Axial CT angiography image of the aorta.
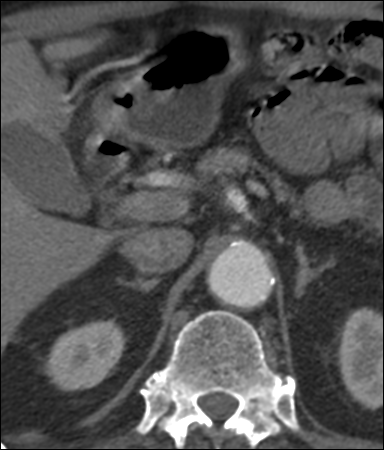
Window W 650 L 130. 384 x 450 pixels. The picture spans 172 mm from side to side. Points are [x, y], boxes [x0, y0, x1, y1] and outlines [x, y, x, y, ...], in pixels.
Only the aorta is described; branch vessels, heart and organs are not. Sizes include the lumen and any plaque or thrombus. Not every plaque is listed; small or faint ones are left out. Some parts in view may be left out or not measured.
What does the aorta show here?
Aorta outline [237, 242, 247, 242, 262, 251, 269, 258, 278, 276, 278, 284, 269, 297, 261, 305, 248, 311, 236, 311, 222, 305, 215, 298, 209, 284, 209, 271, 213, 261, 231, 243]: wider than usual, about 30 mm across. Patent lumen: outline [244, 242, 260, 251, 272, 275, 267, 295, 261, 296, 257, 303, 250, 306, 225, 302, 212, 290, 209, 281, 210, 270, 216, 258, 230, 258, 228, 248, 234, 246, 242, 250, 245, 247]. Calcified plaque: [234, 244], along the anterior wall.